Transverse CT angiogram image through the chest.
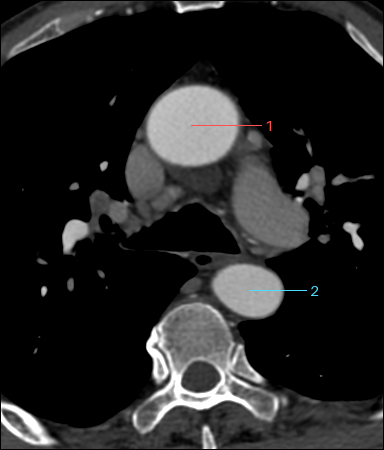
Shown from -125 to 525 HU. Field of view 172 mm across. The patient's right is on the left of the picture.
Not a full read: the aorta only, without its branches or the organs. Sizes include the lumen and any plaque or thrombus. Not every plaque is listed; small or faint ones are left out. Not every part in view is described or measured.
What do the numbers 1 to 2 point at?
1. Lumen of the ascending aorta.
2. Lumen of the descending thoracic aorta.
Borderline calibre of the ascending aorta.